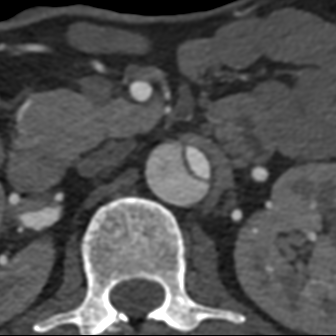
Transverse CT angiography image through the abdomen.
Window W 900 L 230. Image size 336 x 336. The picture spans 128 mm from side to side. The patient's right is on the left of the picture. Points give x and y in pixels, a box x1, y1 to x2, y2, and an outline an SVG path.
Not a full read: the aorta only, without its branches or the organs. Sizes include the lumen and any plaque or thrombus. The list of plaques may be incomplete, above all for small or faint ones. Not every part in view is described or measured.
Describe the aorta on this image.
Abdominal aorta outline M163 144L194 146L206 158L210 167L208 187L197 201L186 205L169 203L147 183V160Z: dissection, about 24 mm across. True lumen: outline M186 146H194L208 162L210 176L204 183L190 169Z, along the left anterior wall, about 390 HU. False lumen: (x=168, y=177), near 280 HU.